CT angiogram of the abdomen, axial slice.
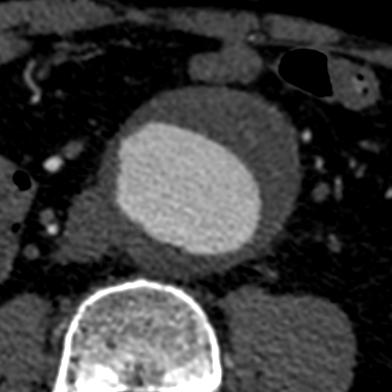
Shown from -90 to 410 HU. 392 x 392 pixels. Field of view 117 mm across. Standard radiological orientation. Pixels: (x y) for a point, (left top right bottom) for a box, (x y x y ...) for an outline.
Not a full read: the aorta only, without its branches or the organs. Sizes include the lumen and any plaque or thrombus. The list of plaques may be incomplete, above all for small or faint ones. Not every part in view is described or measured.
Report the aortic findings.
Abdominal aorta: (105 87 304 266)
- finding: aneurysmal
- size: diameter about 57 mm
- patent lumen: (174 169), about 230 HU
- non-calcified wall material: (259 140), nearly circumferential